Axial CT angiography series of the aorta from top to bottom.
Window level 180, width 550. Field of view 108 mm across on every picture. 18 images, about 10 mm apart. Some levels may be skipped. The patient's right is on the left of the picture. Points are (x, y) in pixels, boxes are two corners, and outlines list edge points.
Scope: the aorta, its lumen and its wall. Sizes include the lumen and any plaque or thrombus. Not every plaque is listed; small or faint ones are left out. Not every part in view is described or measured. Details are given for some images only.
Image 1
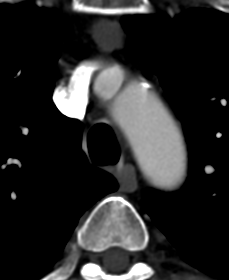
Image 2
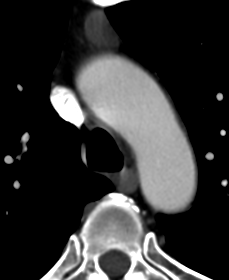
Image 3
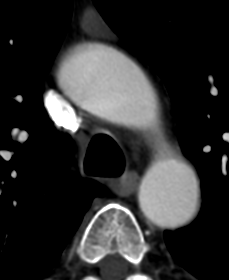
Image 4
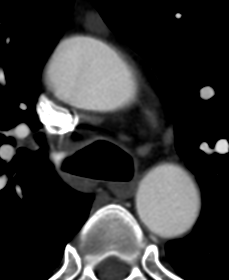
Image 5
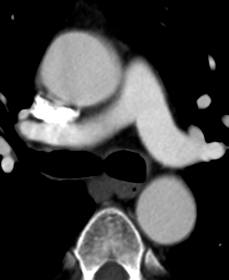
Image 3. Aortic arch (60, 45)-(154, 125): not aneurysmal, dissected or narrowed, about 31 mm wide, cut at a slant. Descending aorta (139, 161)-(195, 225): no aneurysm, dissection or stenosis, about 27 mm wide, cut at a slant.
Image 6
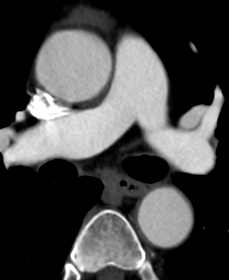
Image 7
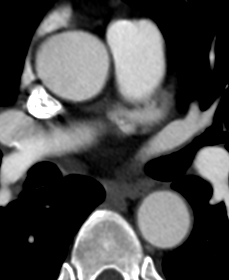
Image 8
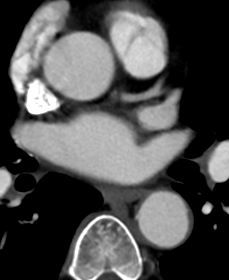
Image 7. Ascending aorta (31, 33)-(106, 98): single lumen, without aneurysm or stenosis, diameter about 34 mm. Descending aorta (136, 190)-(194, 248): not aneurysmal, dissected or narrowed, about 27 mm across. Contrast-filled lumen: (163, 219). Non-calcified plaque or thrombus: (191, 218), on the left side.
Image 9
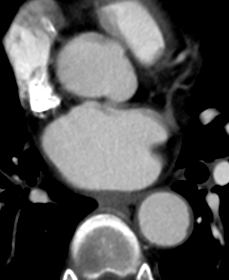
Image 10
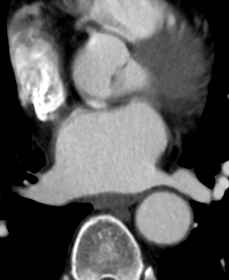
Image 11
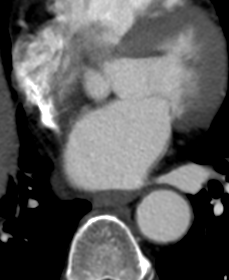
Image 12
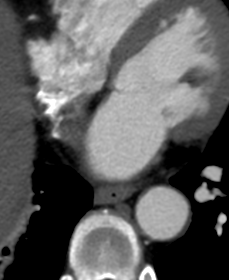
Image 9. Descending aorta (136, 190)-(194, 248): single lumen, without aneurysm or stenosis, 27 x 27 mm. Contrast-filled lumen: (164, 218). Non-calcified plaque or thrombus: (191, 222), along the left wall.
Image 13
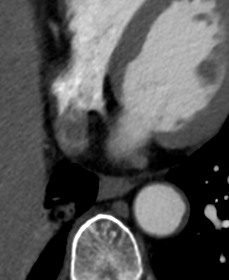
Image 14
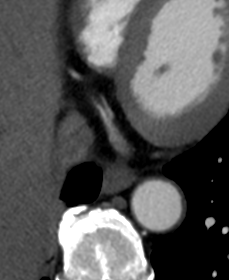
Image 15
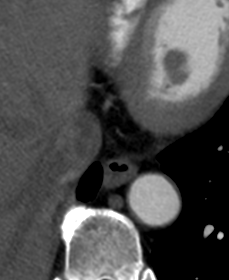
Image 13. Descending aorta (132, 183)-(189, 241): no aneurysm, dissection or stenosis, diameter about 27 mm. Contrast-filled lumen: (157, 211). Non-calcified plaque or thrombus: (163, 237), on the left posterior side.
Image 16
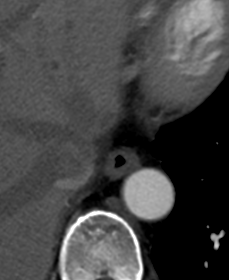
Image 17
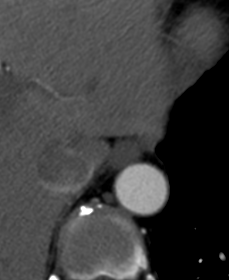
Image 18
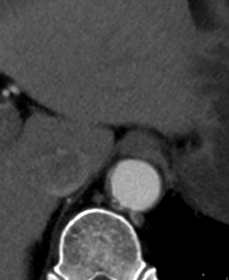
Image 17. Aorta (118, 166)-(164, 211): not aneurysmal, dissected or narrowed, diameter about 22 mm.
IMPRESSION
Borderline calibre of the ascending aorta, seen on image 6. No dissection or stenosis on these images. Atherosclerosis, with calcified plaque and non-calcified plaque or thrombus.